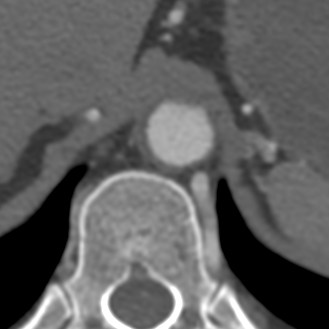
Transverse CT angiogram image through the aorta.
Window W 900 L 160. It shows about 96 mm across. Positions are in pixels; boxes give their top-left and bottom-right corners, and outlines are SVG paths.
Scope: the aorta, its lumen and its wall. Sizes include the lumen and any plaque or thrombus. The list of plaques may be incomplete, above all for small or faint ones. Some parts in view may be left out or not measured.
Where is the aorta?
Outline M163 102L199 107L211 126L209 149L190 164H167L150 147L148 121Z.
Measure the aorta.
Diameter about 19 mm.
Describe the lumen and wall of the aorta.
Lumen: about 310 HU.
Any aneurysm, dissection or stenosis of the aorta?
Normal.